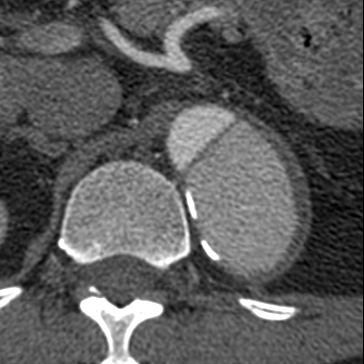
Axial CT angiography image of the aorta.
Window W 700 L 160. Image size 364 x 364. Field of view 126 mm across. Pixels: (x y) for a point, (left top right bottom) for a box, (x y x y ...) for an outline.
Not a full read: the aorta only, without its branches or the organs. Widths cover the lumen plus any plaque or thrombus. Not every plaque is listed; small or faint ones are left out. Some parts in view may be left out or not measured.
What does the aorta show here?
Aorta outline (196 103 217 103 266 125 286 149 303 179 307 193 303 238 295 255 279 271 267 277 233 277 221 271 205 255 199 243 186 203 182 177 166 152 166 133 172 119 182 109): dissection, about 42 mm wide, cut at a slant. True lumen: (199 129), on the right anterior side. False lumen: (182 166), on the right anterior side; outline (240 123 276 152 278 170 286 174 282 191 295 216 280 258 256 269 229 265 228 254 205 237 209 231 195 210 203 200 186 181 189 168 211 158 219 140). Non-calcified wall material: (228 269), on the posterior side; (287 256), on the left posterior side; (299 195), on the left side. Calcified plaque: (190 203), along the right wall; (212 254), along the right posterior wall.